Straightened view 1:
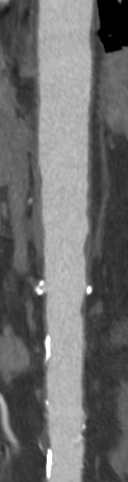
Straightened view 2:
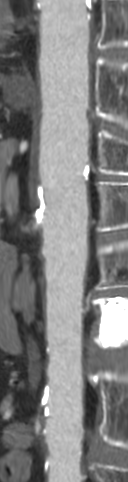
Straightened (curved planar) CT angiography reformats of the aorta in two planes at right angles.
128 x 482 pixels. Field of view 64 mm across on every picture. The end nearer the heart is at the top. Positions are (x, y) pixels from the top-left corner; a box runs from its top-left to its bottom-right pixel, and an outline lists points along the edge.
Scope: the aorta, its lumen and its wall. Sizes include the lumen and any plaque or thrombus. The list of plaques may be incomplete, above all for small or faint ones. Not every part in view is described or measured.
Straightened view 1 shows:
Aorta from the descending thoracic part to the abdominal part (34, 0)-(91, 481): not aneurysmal, dissected or narrowed, greatest width here about 24 mm. Non-calcified wall material: (40, 224); (41, 235); outline (46, 431) (50, 436) (51, 444) (43, 452) (39, 438). Calcified plaque: (40, 291); (47, 343); (47, 402); (49, 460); (89, 289).
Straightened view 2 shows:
Aorta from the descending thoracic part to the abdominal part (36, 0)-(92, 481): no aneurysm, dissection or stenosis, up to about 24 mm wide on this picture. Non-calcified wall material: (43, 447). Calcified plaque: (39, 213); (44, 400); (86, 170).
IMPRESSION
No aneurysm, dissection or stenosis here. Atherosclerosis, with calcified plaque and non-calcified plaque or thrombus.